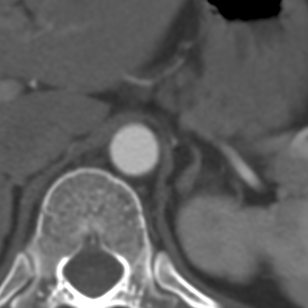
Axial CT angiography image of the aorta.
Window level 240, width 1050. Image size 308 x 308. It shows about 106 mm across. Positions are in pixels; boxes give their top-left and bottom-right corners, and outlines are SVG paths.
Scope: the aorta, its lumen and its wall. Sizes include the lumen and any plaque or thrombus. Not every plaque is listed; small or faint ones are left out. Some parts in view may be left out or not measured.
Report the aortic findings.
Aorta outline M131 124L146 127L157 142V161L143 173H125L111 157L113 136Z: unremarkable, 18 x 16 mm. Contrast-filled lumen: about 440 HU.